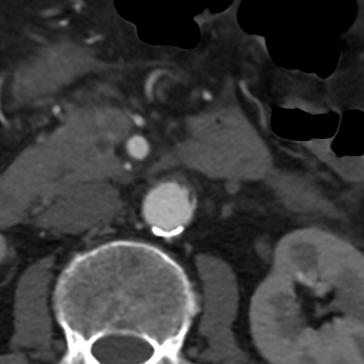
CT angiogram of the abdomen, axial slice.
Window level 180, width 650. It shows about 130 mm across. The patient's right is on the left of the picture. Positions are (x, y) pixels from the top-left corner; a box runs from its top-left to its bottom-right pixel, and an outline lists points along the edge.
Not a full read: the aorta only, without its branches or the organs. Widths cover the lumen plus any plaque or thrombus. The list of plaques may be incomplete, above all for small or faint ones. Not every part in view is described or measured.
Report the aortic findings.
Abdominal aorta: (144, 178)-(195, 235)
- finding: not aneurysmal, dissected or narrowed
- size: 22 x 18 mm
- patent lumen: (166, 206), about 290 HU
- non-calcified plaque or thrombus: (159, 181), on the right anterior side; (181, 183), on the left anterior side; (191, 196), on the left side
- wall calcification: (158, 232), along the right posterior wall; (178, 230), along the posterior wall